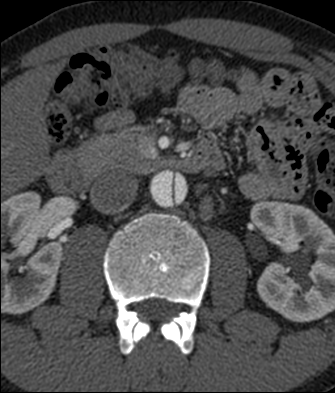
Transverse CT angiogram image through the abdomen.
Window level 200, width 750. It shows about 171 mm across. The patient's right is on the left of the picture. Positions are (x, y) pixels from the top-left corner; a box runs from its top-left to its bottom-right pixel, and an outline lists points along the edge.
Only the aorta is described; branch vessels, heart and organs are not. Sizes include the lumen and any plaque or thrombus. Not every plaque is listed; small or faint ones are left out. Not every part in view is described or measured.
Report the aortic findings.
Abdominal aorta (151, 172)-(184, 206): dissected, with a true and a false lumen, diameter about 18 mm. True lumen: (179, 183), along the left wall. False lumen: (165, 186), near 340 HU.